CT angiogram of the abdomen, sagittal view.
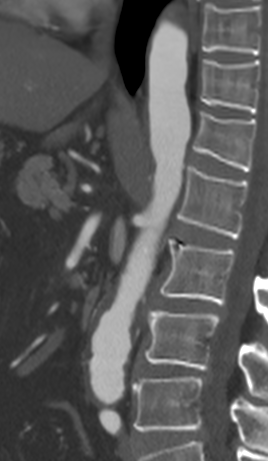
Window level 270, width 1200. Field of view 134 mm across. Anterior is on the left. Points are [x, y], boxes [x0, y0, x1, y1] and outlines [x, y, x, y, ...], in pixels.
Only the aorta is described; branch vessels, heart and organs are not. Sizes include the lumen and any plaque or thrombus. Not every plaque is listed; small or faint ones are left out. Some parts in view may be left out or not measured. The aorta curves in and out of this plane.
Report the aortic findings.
Aorta from the diaphragm to the abdominal part outline [163, 24, 186, 38, 182, 88, 188, 136, 178, 189, 129, 317, 123, 388, 113, 401, 104, 401, 92, 384, 94, 337, 116, 303, 147, 228, 139, 219, 156, 196, 151, 54]: not aneurysmal, dissected or narrowed, greatest width here about 18 mm.